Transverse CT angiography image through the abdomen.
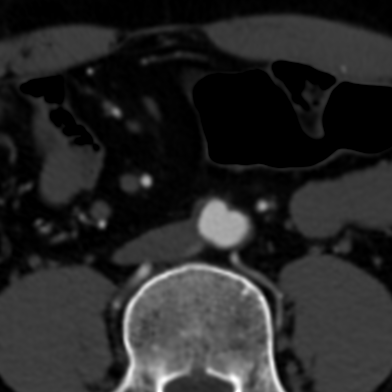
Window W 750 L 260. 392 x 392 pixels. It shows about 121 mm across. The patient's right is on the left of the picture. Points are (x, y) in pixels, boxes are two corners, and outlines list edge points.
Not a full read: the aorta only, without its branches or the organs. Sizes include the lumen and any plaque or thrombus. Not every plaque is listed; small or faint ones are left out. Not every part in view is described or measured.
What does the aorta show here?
Abdominal aorta: outline (209, 205) (225, 205) (247, 223) (247, 231) (233, 245) (217, 245) (200, 232) (200, 216)
- finding: no aneurysm, dissection or stenosis
- size: about 12 mm wide, cut at a slant
- lumen: about 370 HU